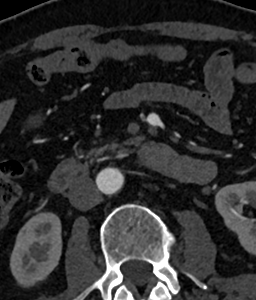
Transverse CT angiogram image through the abdomen.
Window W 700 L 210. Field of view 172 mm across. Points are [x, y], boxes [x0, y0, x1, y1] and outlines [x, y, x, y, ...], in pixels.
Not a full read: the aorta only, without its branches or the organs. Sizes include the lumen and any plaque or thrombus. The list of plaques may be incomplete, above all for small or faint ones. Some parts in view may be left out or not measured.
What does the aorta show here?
Abdominal aorta [97, 169, 122, 192]: single lumen, without aneurysm or stenosis, 18 x 16 mm.